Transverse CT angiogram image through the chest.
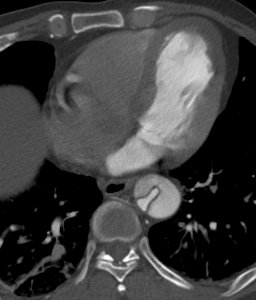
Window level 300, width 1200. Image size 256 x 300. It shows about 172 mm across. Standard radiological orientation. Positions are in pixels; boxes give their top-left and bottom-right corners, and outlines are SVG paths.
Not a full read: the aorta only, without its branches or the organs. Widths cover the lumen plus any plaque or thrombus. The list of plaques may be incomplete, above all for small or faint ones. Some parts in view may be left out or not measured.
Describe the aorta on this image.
Descending aorta x1=134 y1=174 x2=180 y2=218: dissection, with two lumens, measuring 33 by 28 mm. True lumen: (x=143, y=202), on the right side. False lumen: (x=167, y=202), around most of the circumference, about 460 HU.